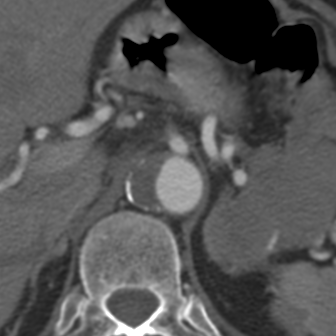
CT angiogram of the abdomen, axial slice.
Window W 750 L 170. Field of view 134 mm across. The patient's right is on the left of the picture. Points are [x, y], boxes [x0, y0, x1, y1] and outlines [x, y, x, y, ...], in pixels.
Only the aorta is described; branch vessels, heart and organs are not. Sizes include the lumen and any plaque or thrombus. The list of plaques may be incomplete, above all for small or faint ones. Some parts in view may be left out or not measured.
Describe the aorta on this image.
Abdominal aorta outline [159, 152, 189, 162, 200, 173, 201, 195, 189, 210, 158, 212, 139, 205, 125, 194, 123, 178, 132, 169, 134, 160, 139, 155]: dissection, measuring 32 by 24 mm. True lumen: outline [172, 156, 189, 162, 201, 177, 200, 198, 184, 212, 171, 212, 164, 208, 155, 192, 160, 168], along the left wall. Non-calcified wall material: outline [159, 152, 169, 154, 154, 181, 154, 192, 164, 212, 158, 211, 160, 208, 156, 203, 153, 209, 144, 201, 137, 203, 130, 188, 133, 182, 129, 180, 135, 164, 142, 164, 144, 159], along the right wall.